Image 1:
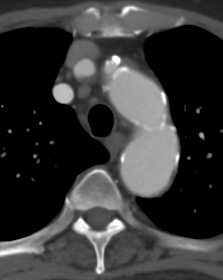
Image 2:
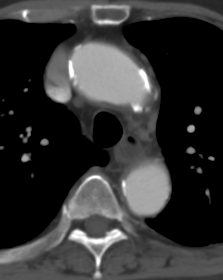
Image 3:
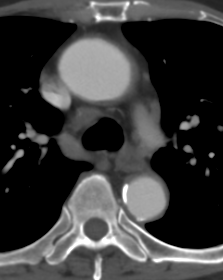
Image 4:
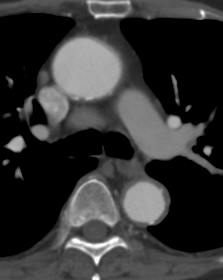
Axial CT angiography series of the aorta from top to bottom.
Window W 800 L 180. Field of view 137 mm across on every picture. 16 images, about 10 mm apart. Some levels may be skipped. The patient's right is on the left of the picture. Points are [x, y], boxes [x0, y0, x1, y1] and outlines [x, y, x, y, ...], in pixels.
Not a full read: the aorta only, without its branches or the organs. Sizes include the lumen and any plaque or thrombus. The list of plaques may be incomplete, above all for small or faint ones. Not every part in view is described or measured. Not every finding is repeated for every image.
Image 2. Ascending aorta outline [87, 44, 99, 44, 117, 49, 138, 68, 143, 68, 150, 75, 150, 81, 158, 88, 158, 93, 156, 95, 146, 93, 138, 104, 131, 104, 128, 101, 125, 103, 114, 103, 85, 94, 73, 83, 68, 71, 68, 61, 77, 46]: single lumen, without dissection or stenosis; this cut does not show the true width, cut lengthwise, about 33 mm wide. Wall calcification: [71, 71]; [143, 74]. Descending thoracic aorta outline [149, 166, 155, 166, 164, 172, 166, 179, 170, 183, 170, 189, 168, 196, 157, 210, 150, 213, 139, 213, 131, 208, 127, 197, 122, 191, 121, 180, 133, 171]: not aneurysmal, dissected or narrowed, about 29 mm across. Wall calcification: [124, 184], on the right side.
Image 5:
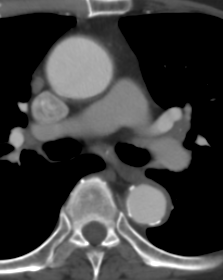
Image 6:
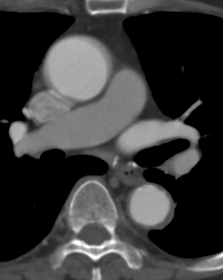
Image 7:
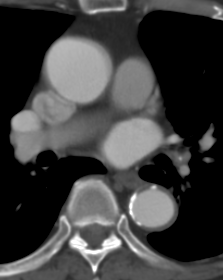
Image 7. Ascending aorta outline [66, 38, 90, 43, 101, 52, 107, 61, 108, 75, 106, 82, 100, 92, 92, 99, 77, 101, 66, 98, 58, 92, 48, 76, 47, 56, 55, 44]: slightly wide (borderline), with no dissection or stenosis, about 39 mm across. Descending thoracic aorta outline [146, 184, 155, 184, 165, 188, 175, 198, 177, 205, 176, 215, 167, 227, 158, 230, 144, 229, 129, 214, 128, 202, 131, 194, 138, 187]: no aneurysm, dissection or stenosis, about 30 mm across. Patent lumen: [153, 208]. Non-calcified wall material: [143, 188], on the right anterior side; [175, 210], on the left side. Wall calcification: [130, 206], along the right wall; [153, 187], along the anterior wall.
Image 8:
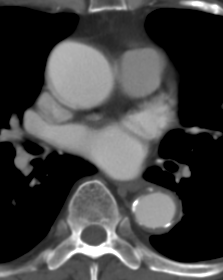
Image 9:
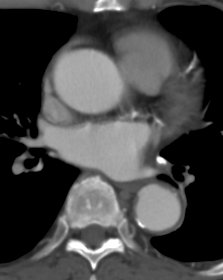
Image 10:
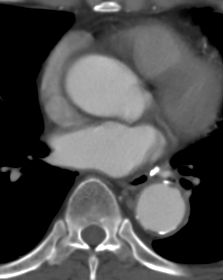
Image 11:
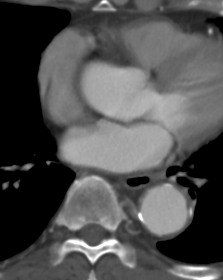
Image 10. Ascending aorta outline [89, 56, 101, 56, 113, 59, 121, 63, 136, 78, 138, 89, 146, 96, 142, 111, 136, 118, 119, 119, 114, 115, 97, 115, 85, 110, 73, 100, 68, 92, 67, 76, 70, 69, 78, 61]: borderline in width, below aneurysm size; no dissection or stenosis, short axis about 35 mm (oblique cut). Descending thoracic aorta outline [162, 180, 169, 181, 179, 191, 186, 201, 187, 211, 183, 220, 174, 229, 164, 234, 154, 234, 145, 231, 139, 225, 135, 217, 135, 201, 139, 191, 145, 185]: wider than usual, measuring 34 by 32 mm. Patent lumen: [160, 207]. Wall calcification: [162, 232], along the posterior wall; [166, 182], along the anterior wall.
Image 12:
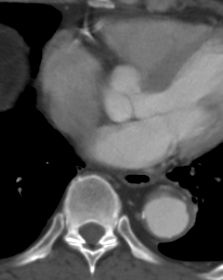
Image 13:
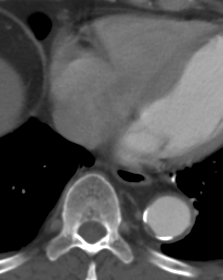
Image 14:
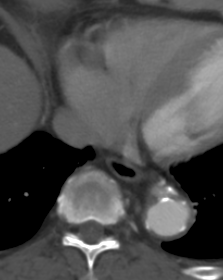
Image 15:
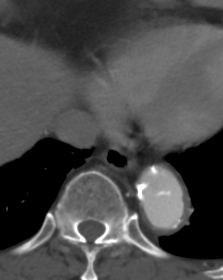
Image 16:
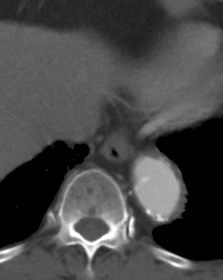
Image 15. Descending thoracic aorta outline [149, 166, 160, 166, 174, 171, 180, 176, 187, 195, 188, 214, 184, 222, 175, 231, 155, 231, 141, 216, 135, 183]: wider than usual, short axis about 31 mm (oblique cut). Patent lumen: [163, 210]. Non-calcified wall material: [152, 226], on the posterior side; [185, 212], on the left side. Wall calcification: [140, 187], along the right anterior wall; [153, 169], on the anterior side; [161, 193], on the anterior side.
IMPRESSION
Mild dilatation of the descending thoracic aorta, seen from images 9 to 16. Borderline calibre of the ascending aorta, seen from images 3 to 10. In the parts described, no dissection or stenosis on these images. Calcified plaque and non-calcified plaque or thrombus.